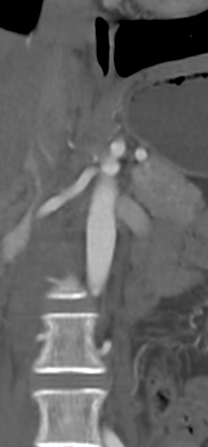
Coronal CT angiogram reformat of the abdominal aorta.
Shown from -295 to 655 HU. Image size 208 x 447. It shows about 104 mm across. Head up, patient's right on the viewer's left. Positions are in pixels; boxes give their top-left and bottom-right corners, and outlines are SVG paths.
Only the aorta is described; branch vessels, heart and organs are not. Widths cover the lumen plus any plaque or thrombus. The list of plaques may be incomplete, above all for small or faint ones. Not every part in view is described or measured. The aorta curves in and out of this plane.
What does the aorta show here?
Abdominal aorta outline M104 181H109L114 195L112 201L113 243L104 280L98 290H93L88 270V218L96 191Z: no aneurysm, dissection or stenosis, up to about 12 mm wide on this picture.